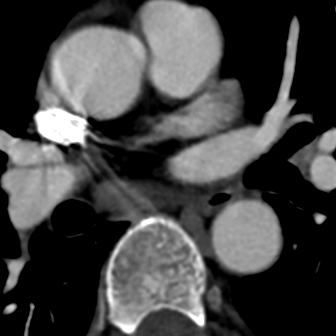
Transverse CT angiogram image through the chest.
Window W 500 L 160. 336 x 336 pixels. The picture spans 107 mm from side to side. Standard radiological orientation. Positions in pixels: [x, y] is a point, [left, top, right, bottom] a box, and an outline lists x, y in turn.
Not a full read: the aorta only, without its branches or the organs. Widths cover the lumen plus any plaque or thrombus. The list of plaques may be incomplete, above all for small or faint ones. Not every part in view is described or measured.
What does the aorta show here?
Ascending aorta: outline [80, 34, 118, 38, 137, 53, 144, 77, 140, 91, 126, 107, 106, 115, 86, 115, 71, 111, 56, 93, 52, 73, 54, 54, 63, 43]
- finding: not aneurysmal, dissected or narrowed
- size: measuring 30 by 26 mm
Descending aorta: outline [239, 203, 257, 205, 278, 228, 278, 248, 274, 256, 255, 269, 230, 267, 212, 247, 212, 230, 218, 216]
- finding: no aneurysm, dissection or stenosis
- size: 22 x 21 mm